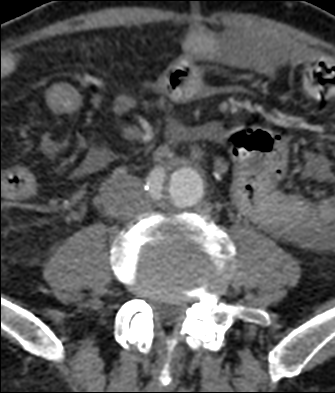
Transverse CT angiogram image through the abdomen.
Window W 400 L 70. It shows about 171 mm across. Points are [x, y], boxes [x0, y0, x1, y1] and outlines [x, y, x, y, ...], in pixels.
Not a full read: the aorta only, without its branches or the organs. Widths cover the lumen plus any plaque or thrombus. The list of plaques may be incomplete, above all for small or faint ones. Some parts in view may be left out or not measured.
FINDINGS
Abdominal aorta [143, 164, 202, 207]: dissection, with two lumens, measuring 31 by 22 mm. True lumen: outline [156, 168, 162, 168, 164, 173, 160, 190, 162, 197, 158, 199, 148, 193, 149, 185, 145, 184], on the right side, about 130 HU. False lumen: [184, 185], on the left side, about 150 HU. Non-calcified plaque or thrombus: [166, 202], on the right posterior side; [169, 169], on the right anterior side. Wall calcification: [146, 187], on the right side.
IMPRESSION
Dissection of the abdominal aorta. Aortic wall calcification.